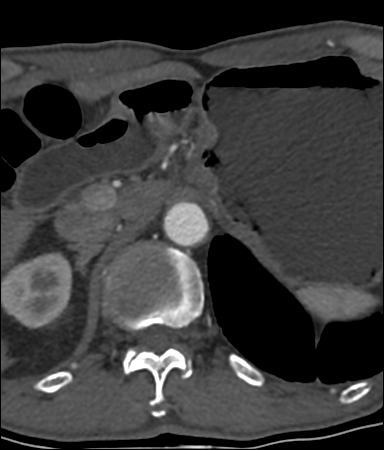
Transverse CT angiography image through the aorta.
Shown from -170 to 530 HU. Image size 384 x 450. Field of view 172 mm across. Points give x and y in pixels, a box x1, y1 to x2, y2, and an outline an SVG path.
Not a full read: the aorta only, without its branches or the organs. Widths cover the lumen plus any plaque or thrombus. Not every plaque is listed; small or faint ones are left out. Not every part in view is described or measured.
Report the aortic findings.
Aorta: x1=165 y1=203 x2=207 y2=245
- finding: no aneurysm, dissection or stenosis
- size: about 19 mm across
- patent lumen: about 330 HU